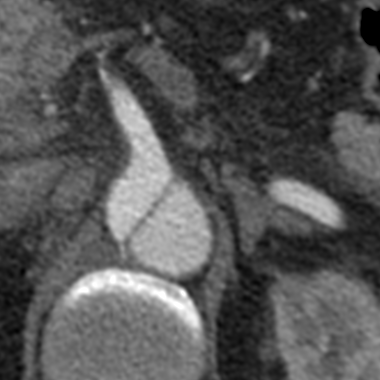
Axial CT angiogram image of the aorta.
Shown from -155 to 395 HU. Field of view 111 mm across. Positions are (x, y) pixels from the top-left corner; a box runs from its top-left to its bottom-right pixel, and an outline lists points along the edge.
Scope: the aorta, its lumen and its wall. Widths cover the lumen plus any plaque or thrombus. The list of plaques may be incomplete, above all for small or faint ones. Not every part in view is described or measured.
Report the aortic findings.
[{"segment": "aorta", "location": "outline (127, 166) (168, 168) (190, 187) (206, 210) (211, 249) (194, 271) (166, 275) (120, 252) (106, 222) (106, 199) (111, 185)", "finding": "dissection", "size": "36 x 27 mm", "true lumen": "(133, 197), on the right anterior side", "false lumen": "(175, 238), on the left posterior side, about 220 HU"}]